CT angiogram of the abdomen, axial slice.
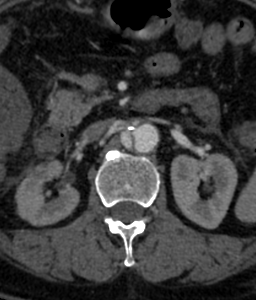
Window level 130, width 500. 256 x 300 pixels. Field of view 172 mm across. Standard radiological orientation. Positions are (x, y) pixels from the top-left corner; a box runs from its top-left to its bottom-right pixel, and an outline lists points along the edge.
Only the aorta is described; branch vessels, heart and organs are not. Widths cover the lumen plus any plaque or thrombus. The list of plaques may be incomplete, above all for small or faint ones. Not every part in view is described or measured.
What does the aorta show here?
Abdominal aorta (121, 121)-(157, 153): dissection, with two lumens, measuring 25 by 22 mm. True lumen: outline (143, 124) (151, 125) (157, 133) (156, 143) (147, 152) (137, 151) (134, 145) (134, 129), along the left wall, about 220 HU. False lumen: outline (127, 130) (131, 138) (130, 147) (126, 147) (121, 141) (122, 132), on the right side, near 190 HU. Non-calcified plaque or thrombus: (132, 150), on the right posterior side, near 70 HU. Wall calcification: (131, 128), on the right anterior side.